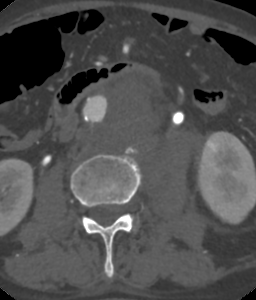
Axial CT angiogram image of the abdomen.
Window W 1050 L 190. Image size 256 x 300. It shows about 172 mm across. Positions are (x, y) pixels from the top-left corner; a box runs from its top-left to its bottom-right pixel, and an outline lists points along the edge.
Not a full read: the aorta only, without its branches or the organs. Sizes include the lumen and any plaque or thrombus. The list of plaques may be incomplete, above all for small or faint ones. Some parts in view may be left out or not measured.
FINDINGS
Abdominal aorta (83, 85)-(152, 137): aneurysm, 47 x 36 mm. Contrast-filled lumen: outline (92, 97) (95, 97) (95, 102) (102, 97) (105, 98) (105, 112) (100, 120) (91, 121) (88, 115) (85, 116) (83, 113) (87, 101), on the right side, about 330 HU. Non-calcified wall material: (128, 113). Wall calcification: (86, 118), along the right wall.
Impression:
Aneurysm of the abdominal aorta. Calcified plaque and non-calcified plaque or thrombus.